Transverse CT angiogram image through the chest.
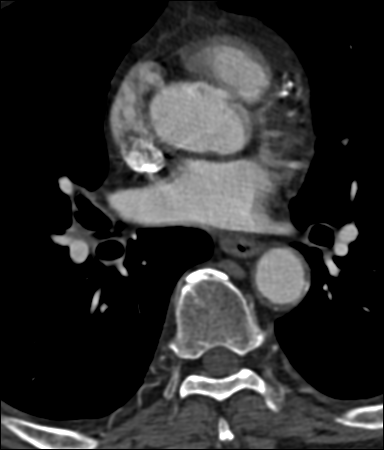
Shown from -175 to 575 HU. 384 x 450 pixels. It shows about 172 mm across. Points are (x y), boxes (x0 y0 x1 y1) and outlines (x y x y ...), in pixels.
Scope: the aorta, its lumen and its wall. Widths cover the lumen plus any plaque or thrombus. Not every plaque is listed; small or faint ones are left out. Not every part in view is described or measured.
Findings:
Proximal ascending aorta outline (190 83 206 84 228 94 243 129 243 143 239 149 231 152 186 149 164 140 158 134 152 118 152 103 155 97 163 89): not aneurysmal, dissected or narrowed, about 30 mm wide, cut at a slant.
Descending aorta outline (273 249 290 249 297 252 311 270 308 293 294 305 270 305 255 290 255 266): single lumen, without aneurysm or stenosis, 26 x 26 mm. Contrast-filled lumen: outline (273 249 289 251 299 261 302 269 302 288 299 296 287 302 275 302 258 288 258 264 261 258). Non-calcified plaque or thrombus: (307 273), on the left anterior side, about 50 HU.
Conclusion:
No aneurysm, dissection or stenosis here. Atherosclerosis, with non-calcified plaque or thrombus.